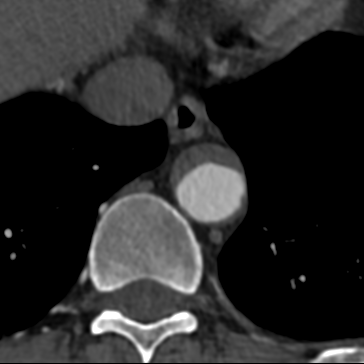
Axial CT angiography image of the chest.
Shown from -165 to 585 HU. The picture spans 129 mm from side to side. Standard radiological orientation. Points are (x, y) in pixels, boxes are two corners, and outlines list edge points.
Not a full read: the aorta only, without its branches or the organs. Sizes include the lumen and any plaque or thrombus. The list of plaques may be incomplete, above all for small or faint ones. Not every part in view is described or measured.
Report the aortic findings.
Descending thoracic aorta: (173, 144)-(244, 221)
- finding: non-enhancing thickening of the wall
- size: diameter about 27 mm
- lumen: outline (204, 163) (237, 171) (244, 184) (241, 203) (227, 217) (217, 221) (200, 221) (192, 217) (177, 198) (179, 182), on the posterior side, taking 65% of the vessel's area
- wall thickening: outline (191, 144) (221, 146) (237, 158) (239, 169) (204, 162) (174, 184) (175, 160), along the anterior wall